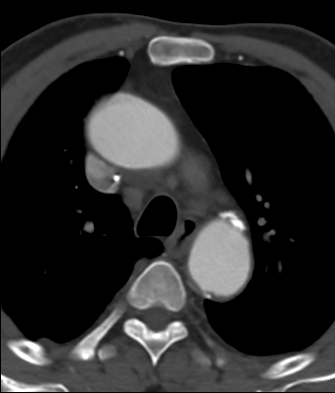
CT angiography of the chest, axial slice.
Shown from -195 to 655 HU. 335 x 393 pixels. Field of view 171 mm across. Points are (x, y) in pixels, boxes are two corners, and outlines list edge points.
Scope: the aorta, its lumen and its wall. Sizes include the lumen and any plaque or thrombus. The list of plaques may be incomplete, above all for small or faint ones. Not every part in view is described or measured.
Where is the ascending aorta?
(89, 94)-(177, 168).
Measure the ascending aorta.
About 36 mm wide, cut at a slant.
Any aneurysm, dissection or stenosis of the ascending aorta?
Borderline in width, below aneurysm size; no dissection or stenosis.
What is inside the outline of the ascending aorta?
Lumen: about 380 HU.
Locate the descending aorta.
(189, 211)-(249, 295).
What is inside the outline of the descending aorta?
Lumen: near 390 HU. Calcified plaque: (236, 223), on the anterior side.
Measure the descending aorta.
About 31 mm wide, cut at a slant.
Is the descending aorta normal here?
Mildly dilated; no dissection or stenosis.